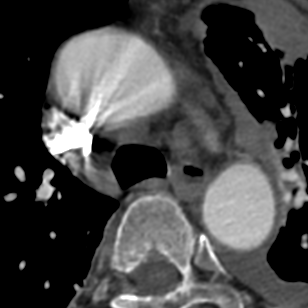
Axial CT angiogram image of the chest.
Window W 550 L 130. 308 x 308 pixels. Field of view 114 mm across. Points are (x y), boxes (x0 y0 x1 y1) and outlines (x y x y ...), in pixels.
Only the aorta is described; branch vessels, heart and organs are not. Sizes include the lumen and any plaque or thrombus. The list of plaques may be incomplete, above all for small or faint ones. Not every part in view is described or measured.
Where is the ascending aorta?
(54 29 174 127).
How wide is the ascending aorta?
Short axis about 35 mm (oblique cut).
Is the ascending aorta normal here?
Borderline calibre; not dissected or narrowed.
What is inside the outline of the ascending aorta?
Lumen: about 240 HU.
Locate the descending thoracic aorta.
(202 164 274 250).
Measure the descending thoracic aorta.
About 27 mm wide, cut at a slant.
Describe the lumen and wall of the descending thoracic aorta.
Lumen: about 250 HU.
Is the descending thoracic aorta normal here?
No aneurysm, dissection or stenosis.